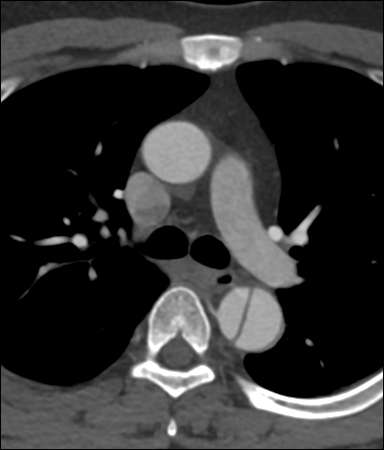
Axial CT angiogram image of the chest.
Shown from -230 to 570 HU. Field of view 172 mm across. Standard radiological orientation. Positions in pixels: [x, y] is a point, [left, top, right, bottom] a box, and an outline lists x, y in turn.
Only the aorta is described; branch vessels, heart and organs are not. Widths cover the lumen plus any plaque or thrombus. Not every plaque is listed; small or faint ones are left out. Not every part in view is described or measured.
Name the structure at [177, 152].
Lumen of the ascending aorta.
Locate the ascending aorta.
Outline [172, 122, 193, 125, 203, 134, 209, 146, 209, 158, 204, 169, 196, 177, 185, 182, 162, 179, 149, 167, 144, 158, 144, 143, 147, 137, 159, 126].
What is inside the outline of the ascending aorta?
Lumen: about 290 HU.
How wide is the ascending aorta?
30 x 27 mm.
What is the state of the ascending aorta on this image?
No aneurysm, dissection or stenosis.
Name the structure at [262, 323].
False lumen of the descending aorta.
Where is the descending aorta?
Outline [234, 288, 262, 290, 268, 293, 278, 306, 278, 332, 263, 347, 239, 347, 222, 330, 219, 308].
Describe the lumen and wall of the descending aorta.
True lumen: outline [234, 288, 248, 288, 248, 296, 237, 331, 228, 338, 222, 330, 224, 322, 219, 317, 219, 309, 224, 298], on the right anterior side. False lumen: outline [254, 290, 268, 293, 278, 306, 279, 328, 275, 336, 263, 347, 243, 348, 236, 342, 248, 318, 249, 302], along the left wall, about 290 HU.
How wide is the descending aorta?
Diameter about 28 mm.
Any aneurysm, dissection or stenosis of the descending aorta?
Dissection, with two lumens.
The ascending aorta is spared here and on the rest of the scan: Stanford type B.